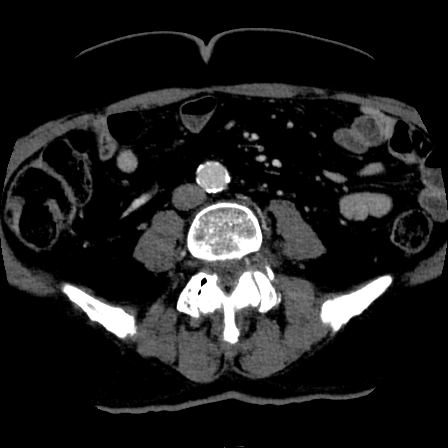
Axial CT image of the abdomen.
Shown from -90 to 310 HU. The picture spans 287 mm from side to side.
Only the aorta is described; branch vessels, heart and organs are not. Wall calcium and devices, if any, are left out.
Aortic parts shown: abdominal aorta near its bifurcation.
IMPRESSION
Venous phase. Attenuation in the aorta is near 180 HU. No aneurysm or dissection.